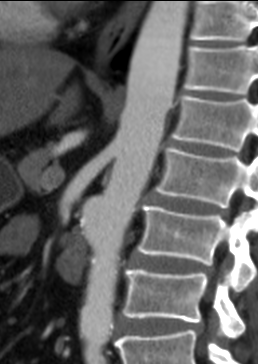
Sagittal CT angiography reformat of the abdominal aorta.
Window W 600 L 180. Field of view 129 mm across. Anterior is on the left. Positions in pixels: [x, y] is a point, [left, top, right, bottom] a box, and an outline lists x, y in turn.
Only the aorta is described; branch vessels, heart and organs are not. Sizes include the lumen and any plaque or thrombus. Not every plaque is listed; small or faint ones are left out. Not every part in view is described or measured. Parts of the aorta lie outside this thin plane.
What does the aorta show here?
Aorta from the diaphragm to the abdominal part outline [156, 1, 187, 1, 172, 102, 148, 176, 129, 225, 122, 231, 122, 259, 110, 303, 113, 330, 107, 337, 84, 337, 80, 324, 95, 253, 80, 220, 88, 200, 103, 196, 111, 181, 132, 59]: no aneurysm, dissection or stenosis, greatest width here about 23 mm.